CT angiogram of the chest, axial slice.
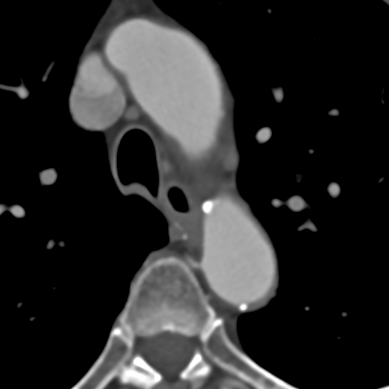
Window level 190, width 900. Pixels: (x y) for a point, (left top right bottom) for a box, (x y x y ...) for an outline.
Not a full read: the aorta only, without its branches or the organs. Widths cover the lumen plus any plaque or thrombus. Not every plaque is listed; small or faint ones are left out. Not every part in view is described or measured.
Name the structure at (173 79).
Patent lumen of the ascending aorta.
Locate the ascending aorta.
Outline (146 24 190 37 214 68 221 114 216 119 212 141 197 154 187 151 174 135 165 138 155 128 157 120 139 103 127 77 116 66 116 61).
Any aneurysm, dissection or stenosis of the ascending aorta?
Single lumen, without aneurysm or stenosis.
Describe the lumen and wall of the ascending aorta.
Patent lumen: near 320 HU.
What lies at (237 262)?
Patent lumen of the descending thoracic aorta.
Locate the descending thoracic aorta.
Outline (211 194 225 194 253 224 271 251 274 272 269 287 246 310 236 310 228 299 218 294 201 266 206 236 203 202).
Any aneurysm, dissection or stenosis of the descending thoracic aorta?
Single lumen, without aneurysm or stenosis.
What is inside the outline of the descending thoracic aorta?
Patent lumen: about 330 HU. Calcified plaque: (206 206); (243 307).